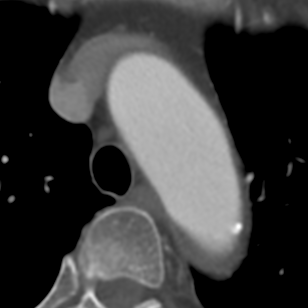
Transverse CT angiogram image through the upper chest.
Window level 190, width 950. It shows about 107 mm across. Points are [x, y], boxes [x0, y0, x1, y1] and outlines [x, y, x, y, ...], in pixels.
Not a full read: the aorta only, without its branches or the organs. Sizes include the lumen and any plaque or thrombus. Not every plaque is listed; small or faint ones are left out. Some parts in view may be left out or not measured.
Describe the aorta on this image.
Aortic arch outline [130, 55, 152, 55, 173, 66, 207, 104, 222, 129, 238, 185, 238, 214, 244, 222, 236, 255, 226, 265, 206, 265, 177, 238, 173, 218, 113, 118, 109, 80, 115, 67]: no aneurysm, dissection or stenosis, seen along its length, about 30 mm in width. Lumen: near 370 HU. Non-calcified wall material: outline [176, 225, 181, 225, 204, 246, 214, 250, 230, 248, 233, 240, 237, 240, 236, 255, 226, 265, 206, 265, 177, 238]. Calcified plaque: [238, 225].